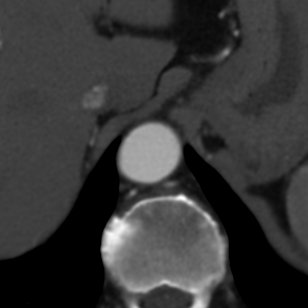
CT angiogram of the aorta, axial slice.
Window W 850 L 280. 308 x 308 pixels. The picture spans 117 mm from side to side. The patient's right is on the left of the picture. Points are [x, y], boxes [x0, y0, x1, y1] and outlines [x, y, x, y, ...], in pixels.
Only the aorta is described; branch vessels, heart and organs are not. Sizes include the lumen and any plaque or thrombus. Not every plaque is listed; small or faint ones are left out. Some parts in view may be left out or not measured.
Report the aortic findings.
Aorta outline [145, 123, 168, 126, 179, 142, 176, 166, 156, 182, 132, 180, 119, 167, 119, 151, 124, 139, 137, 126]: unremarkable, 25 x 22 mm. Lumen: near 410 HU.